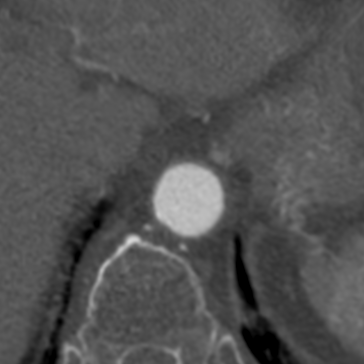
CT angiogram of the aorta, axial slice.
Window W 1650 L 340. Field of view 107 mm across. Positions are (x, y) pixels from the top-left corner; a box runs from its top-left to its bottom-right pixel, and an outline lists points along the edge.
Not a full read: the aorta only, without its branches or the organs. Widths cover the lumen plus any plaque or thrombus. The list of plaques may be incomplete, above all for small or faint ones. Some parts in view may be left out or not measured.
Findings:
Aorta (153, 162)-(222, 236): single lumen, without aneurysm or stenosis, 22 x 21 mm.
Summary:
No aneurysm, dissection or stenosis here.